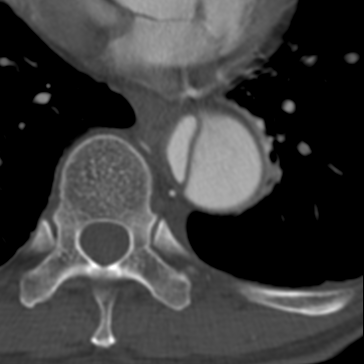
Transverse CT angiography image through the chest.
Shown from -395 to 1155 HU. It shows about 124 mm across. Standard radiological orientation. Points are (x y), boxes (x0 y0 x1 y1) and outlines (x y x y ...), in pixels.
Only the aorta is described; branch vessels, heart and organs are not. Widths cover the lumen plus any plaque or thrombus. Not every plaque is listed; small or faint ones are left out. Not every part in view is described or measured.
Findings:
Descending aorta outline (199 111 254 121 266 137 266 151 272 165 270 185 240 211 213 211 195 205 183 195 181 185 171 173 165 141 181 117): dissection, measuring 38 by 33 mm. True lumen: outline (181 117 191 120 191 136 188 166 182 181 178 182 167 161 165 141), on the right side. False lumen: outline (199 111 230 115 255 138 260 157 260 183 251 202 240 211 205 209 183 195 183 179 189 176 190 138 198 134 202 124 193 125 192 116), about 600 HU.
IMPRESSION
Dissection of the descending aorta.